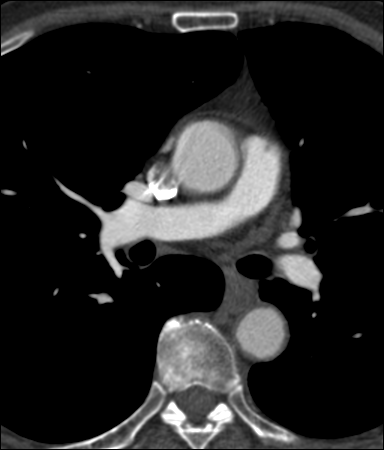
CT angiography of the chest, axial slice.
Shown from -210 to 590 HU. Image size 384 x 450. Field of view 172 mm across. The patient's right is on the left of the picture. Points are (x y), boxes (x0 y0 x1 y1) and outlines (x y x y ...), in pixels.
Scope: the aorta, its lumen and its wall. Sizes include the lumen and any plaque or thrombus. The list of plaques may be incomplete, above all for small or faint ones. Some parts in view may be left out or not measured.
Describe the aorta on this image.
Ascending aorta (171 122 237 191): single lumen, without aneurysm or stenosis, measuring 32 by 29 mm. Lumen: near 330 HU.
Descending thoracic aorta (237 309 282 356): no aneurysm, dissection or stenosis, about 21 mm across.